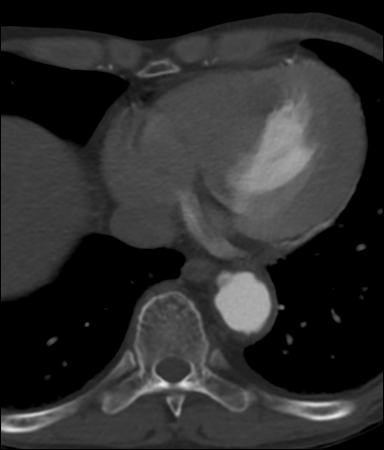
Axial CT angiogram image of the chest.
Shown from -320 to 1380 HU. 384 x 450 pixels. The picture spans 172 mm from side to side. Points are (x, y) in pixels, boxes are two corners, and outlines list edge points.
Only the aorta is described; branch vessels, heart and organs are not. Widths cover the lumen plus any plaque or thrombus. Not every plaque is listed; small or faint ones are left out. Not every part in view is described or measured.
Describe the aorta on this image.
Descending thoracic aorta: outline (230, 267) (249, 270) (264, 279) (275, 291) (276, 308) (272, 323) (261, 335) (254, 338) (240, 338) (228, 332) (218, 319) (210, 300) (213, 279) (222, 270)
- finding: wider than usual
- size: measuring 34 by 28 mm
- contrast-filled lumen: outline (223, 272) (251, 272) (266, 285) (270, 297) (270, 313) (257, 332) (244, 333) (231, 329) (216, 308) (218, 276), about 790 HU
- non-calcified wall material: (214, 289), on the right anterior side; (241, 335), on the posterior side; (268, 323), on the left posterior side